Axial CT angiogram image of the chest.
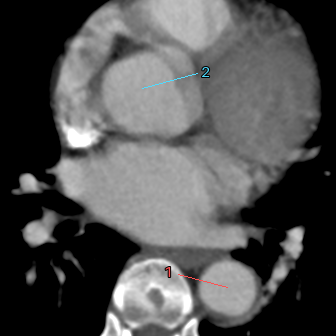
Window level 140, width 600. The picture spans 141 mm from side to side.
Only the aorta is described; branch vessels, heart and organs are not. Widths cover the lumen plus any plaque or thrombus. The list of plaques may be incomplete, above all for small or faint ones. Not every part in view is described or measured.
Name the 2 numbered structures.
1. Lumen of the descending aorta.
2. Lumen of the proximal ascending aorta.
No aneurysm, dissection or stenosis here.